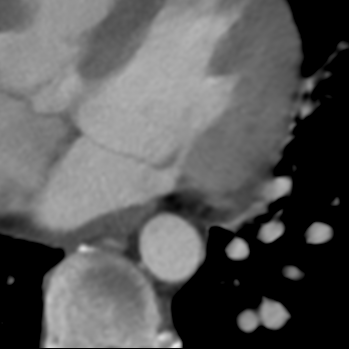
Transverse CT angiography image through the chest.
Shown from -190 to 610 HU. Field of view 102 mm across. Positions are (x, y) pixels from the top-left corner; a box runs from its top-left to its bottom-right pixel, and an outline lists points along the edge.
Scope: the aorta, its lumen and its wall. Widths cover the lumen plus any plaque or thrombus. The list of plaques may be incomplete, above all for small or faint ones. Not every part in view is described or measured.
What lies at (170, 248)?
Contrast-filled lumen of the descending thoracic aorta.
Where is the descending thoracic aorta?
Outline (158, 216) (183, 220) (198, 237) (200, 258) (186, 277) (163, 279) (144, 263) (141, 235) (144, 227).
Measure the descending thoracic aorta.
About 18 mm across.
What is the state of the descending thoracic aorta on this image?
Not aneurysmal, dissected or narrowed.
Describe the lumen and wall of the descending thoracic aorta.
Contrast-filled lumen: about 340 HU.